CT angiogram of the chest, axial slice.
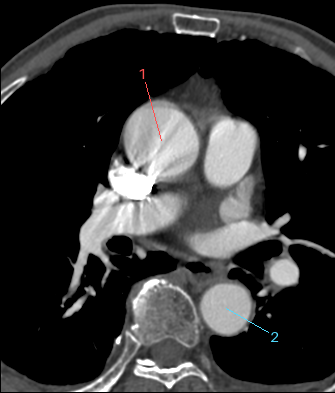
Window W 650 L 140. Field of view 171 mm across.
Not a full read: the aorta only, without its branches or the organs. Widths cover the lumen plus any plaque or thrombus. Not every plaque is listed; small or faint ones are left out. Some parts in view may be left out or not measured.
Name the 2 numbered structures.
1. Lumen of the proximal ascending aorta.
2. Lumen of the descending thoracic aorta.
Borderline calibre of the proximal ascending aorta.